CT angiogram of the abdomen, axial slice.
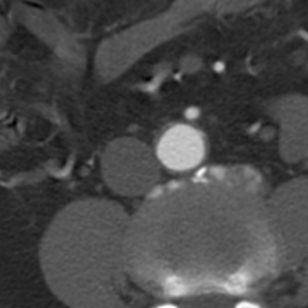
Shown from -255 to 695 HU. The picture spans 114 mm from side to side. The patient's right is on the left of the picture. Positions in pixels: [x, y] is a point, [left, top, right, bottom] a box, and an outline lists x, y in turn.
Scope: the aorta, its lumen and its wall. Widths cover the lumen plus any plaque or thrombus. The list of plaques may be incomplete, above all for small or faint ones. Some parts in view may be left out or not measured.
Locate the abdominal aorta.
Outline [173, 121, 196, 125, 204, 131, 204, 154, 196, 166, 172, 169, 156, 155, 154, 140, 158, 132].
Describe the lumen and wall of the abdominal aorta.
Contrast-filled lumen: near 460 HU.
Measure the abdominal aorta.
19 x 18 mm.
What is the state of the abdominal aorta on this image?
Single lumen, without aneurysm or stenosis.